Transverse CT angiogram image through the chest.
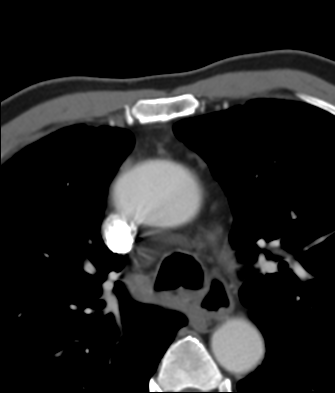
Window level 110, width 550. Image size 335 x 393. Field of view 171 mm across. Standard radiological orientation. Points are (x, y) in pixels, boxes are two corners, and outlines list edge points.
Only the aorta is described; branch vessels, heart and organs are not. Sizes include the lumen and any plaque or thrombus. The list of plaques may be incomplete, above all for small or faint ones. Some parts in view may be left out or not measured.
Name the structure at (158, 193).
Contrast-filled lumen of the ascending aorta.
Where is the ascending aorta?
(115, 161)-(197, 224).
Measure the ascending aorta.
Short axis about 33 mm (oblique cut).
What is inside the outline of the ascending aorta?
Contrast-filled lumen: near 230 HU.
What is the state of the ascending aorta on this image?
Single lumen, without aneurysm or stenosis.
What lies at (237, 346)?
Contrast-filled lumen of the descending thoracic aorta.
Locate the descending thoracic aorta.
(214, 321)-(261, 371).
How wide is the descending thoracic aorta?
26 x 24 mm.
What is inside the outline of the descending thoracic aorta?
Contrast-filled lumen: near 210 HU.
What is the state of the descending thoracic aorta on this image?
No aneurysm, dissection or stenosis.